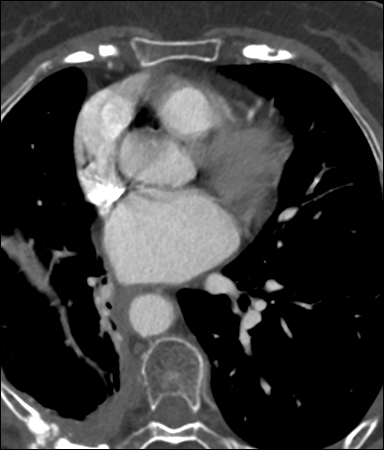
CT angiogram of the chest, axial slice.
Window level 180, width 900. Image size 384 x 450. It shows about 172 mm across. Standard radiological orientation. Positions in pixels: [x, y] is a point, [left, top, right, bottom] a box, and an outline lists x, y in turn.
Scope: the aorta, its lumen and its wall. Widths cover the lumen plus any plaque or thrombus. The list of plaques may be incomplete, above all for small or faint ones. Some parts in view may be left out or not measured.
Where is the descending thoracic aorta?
[131, 296, 168, 333].
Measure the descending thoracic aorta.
About 18 mm across.
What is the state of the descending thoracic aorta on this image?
Not aneurysmal, dissected or narrowed.
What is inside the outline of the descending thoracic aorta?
Patent lumen: near 370 HU.